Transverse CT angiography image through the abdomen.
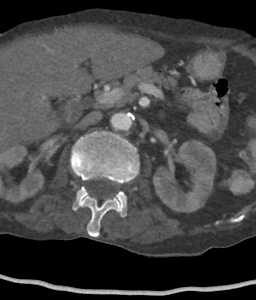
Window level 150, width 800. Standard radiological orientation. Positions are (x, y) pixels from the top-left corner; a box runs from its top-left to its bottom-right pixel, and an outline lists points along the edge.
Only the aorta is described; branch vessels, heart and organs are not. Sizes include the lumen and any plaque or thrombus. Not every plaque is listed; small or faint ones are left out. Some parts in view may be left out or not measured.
FINDINGS
Abdominal aorta (112, 111)-(134, 128): no aneurysm, dissection or stenosis. Contrast-filled lumen: outline (116, 114) (126, 115) (126, 119) (130, 121) (127, 128) (119, 128) (113, 125) (112, 118). Calcified plaque: (129, 114), on the left anterior side.
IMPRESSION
No aneurysm, dissection or stenosis here. Aortic wall calcification.